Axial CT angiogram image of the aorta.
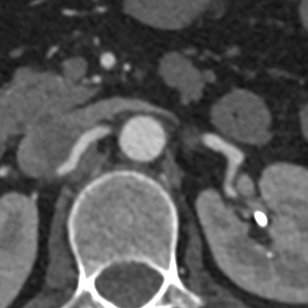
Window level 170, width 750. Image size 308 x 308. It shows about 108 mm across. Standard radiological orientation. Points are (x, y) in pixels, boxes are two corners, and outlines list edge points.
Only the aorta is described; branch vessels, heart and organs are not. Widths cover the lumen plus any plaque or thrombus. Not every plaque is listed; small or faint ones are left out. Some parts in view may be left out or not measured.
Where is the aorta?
(120, 117)-(163, 160).
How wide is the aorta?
Measuring 16 by 16 mm.
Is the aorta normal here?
Unremarkable.
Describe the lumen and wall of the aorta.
Lumen: near 350 HU.